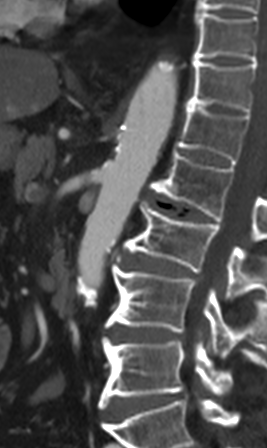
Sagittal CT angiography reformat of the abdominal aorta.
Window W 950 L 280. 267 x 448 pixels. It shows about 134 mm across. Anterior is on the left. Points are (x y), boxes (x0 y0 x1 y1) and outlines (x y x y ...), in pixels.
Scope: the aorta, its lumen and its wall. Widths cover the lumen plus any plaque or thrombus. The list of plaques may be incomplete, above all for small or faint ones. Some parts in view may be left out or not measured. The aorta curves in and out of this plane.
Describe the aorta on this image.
[{"segment": "aorta from the diaphragm to the abdominal part", "location": "outline (155 56 174 62 170 132 159 148 157 163 151 165 129 206 107 261 101 262 99 280 105 285 100 297 95 307 83 307 77 277 82 275 79 257 84 223 103 188 94 172 107 159 115 158 116 135 155 67)", "finding": "not aneurysmal, dissected or narrowed", "size": "greatest width here about 22 mm", "non-calcified wall material": "(100 286), near 90 HU", "calcified plaque": "(88 294); (106 165); (108 249); (118 148); (123 127)"}]